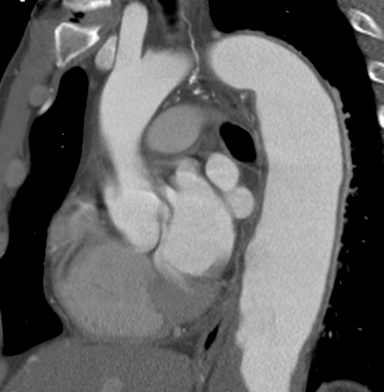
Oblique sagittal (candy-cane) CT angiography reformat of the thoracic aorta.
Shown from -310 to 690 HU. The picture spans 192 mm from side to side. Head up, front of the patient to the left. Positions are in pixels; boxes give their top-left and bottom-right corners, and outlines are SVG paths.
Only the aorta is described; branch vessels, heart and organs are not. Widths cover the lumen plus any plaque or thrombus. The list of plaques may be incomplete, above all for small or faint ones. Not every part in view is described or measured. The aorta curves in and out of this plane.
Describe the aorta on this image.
[{"segment": "aorta from the ascending part to the arch", "location": "outline M147 52L184 55L189 65L186 73L163 97L138 135L136 153L140 161V168H117L111 156L109 144L102 134L100 123L102 93L114 70L117 57L130 53Z", "finding": "single lumen, without aneurysm or stenosis", "size": "up to about 28 mm wide on this picture"},
{"segment": "aortic arch", "location": "outline M240 35L260 37L288 51L256 95L251 88H237L222 80L209 61L211 60L209 53L216 43Z", "finding": "no aneurysm, dissection or stenosis", "size": "greatest width here about 26 mm"},
{"segment": "aorta from the descending thoracic part to the diaphragm", "location": "outline M289 51L308 67L328 95L336 120L342 174L329 265L321 300L299 349L288 391H214L218 367L228 352L236 329L246 252L260 224L270 167L257 111V95Z", "finding": "aneurysmal", "size": "greatest width here about 40 mm", "non-calcified plaque or thrombus": "(x=230, y=378), near 50 HU"}]